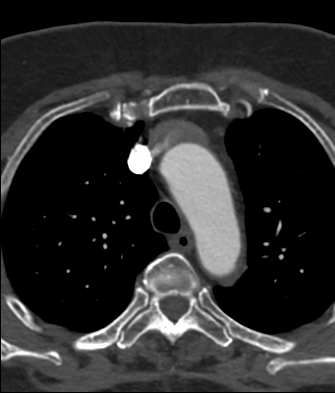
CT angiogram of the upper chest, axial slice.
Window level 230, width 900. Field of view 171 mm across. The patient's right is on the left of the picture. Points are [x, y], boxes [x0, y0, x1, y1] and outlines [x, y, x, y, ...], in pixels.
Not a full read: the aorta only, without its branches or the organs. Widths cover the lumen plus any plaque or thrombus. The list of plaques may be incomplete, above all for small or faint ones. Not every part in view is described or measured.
Findings:
Aortic arch outline [181, 143, 194, 143, 207, 149, 218, 161, 226, 177, 240, 240, 239, 254, 235, 266, 229, 273, 214, 274, 203, 266, 194, 232, 170, 191, 168, 182, 160, 172, 161, 160, 165, 153]: no aneurysm, dissection or stenosis, cut lengthwise, about 28 mm wide. Lumen: about 410 HU.
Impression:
No aneurysm, dissection or stenosis here.